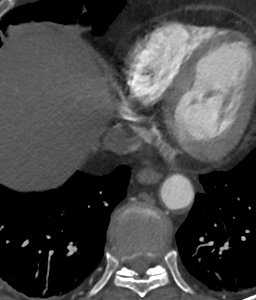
Transverse CT angiogram image through the chest.
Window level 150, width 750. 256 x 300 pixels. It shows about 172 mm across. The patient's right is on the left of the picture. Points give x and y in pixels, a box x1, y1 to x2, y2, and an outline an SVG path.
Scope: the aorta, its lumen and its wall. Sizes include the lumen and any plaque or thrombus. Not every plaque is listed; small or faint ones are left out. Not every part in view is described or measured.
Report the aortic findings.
Descending aorta x1=162 y1=175 x2=192 y2=212: single lumen, without aneurysm or stenosis, measuring 25 by 21 mm. Non-calcified plaque or thrombus: (x=179, y=210), along the posterior wall.